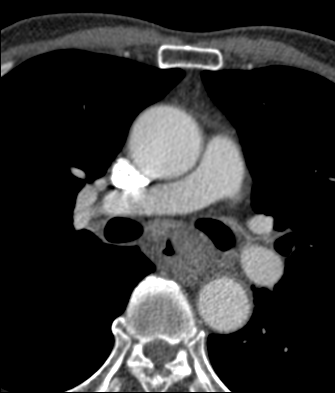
CT angiogram of the chest, axial slice.
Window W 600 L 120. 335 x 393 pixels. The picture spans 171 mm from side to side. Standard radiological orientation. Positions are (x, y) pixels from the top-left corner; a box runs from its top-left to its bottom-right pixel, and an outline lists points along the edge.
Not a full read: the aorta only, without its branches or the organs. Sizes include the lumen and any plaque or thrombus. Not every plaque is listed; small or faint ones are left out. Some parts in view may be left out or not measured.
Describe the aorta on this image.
Ascending aorta: outline (159, 106) (172, 106) (189, 115) (201, 137) (201, 151) (194, 164) (177, 176) (153, 177) (131, 163) (130, 140) (135, 123) (146, 111)
- finding: borderline calibre; not dissected or narrowed
- size: diameter about 37 mm
Descending aorta: outline (223, 276) (237, 279) (251, 293) (251, 310) (247, 317) (238, 326) (228, 330) (214, 328) (199, 313) (200, 291) (209, 282)
- finding: single lumen, without aneurysm or stenosis
- size: about 28 mm across
- non-calcified plaque or thrombus: (248, 293), on the left anterior side